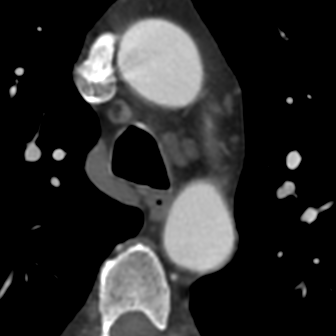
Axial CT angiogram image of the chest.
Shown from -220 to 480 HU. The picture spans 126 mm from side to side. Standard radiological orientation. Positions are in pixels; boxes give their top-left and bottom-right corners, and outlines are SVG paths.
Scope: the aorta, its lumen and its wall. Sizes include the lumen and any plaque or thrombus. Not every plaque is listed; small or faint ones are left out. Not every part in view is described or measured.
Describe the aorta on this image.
Ascending aorta x1=119 y1=20 x2=200 y2=104: not aneurysmal, dissected or narrowed, short axis about 28 mm (oblique cut).
Descending aorta x1=165 y1=184 x2=232 y2=270: single lumen, without aneurysm or stenosis, short axis about 25 mm (oblique cut).